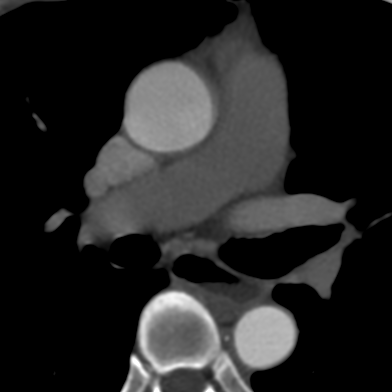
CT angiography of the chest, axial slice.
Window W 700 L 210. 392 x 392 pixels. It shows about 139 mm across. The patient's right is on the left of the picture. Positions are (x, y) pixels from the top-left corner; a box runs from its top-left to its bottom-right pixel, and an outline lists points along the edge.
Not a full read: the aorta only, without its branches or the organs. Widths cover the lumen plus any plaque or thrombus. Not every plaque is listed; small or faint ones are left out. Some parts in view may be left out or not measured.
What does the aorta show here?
Proximal ascending aorta (127, 66)-(211, 150): not aneurysmal, dissected or narrowed, about 30 mm across.
Descending aorta (234, 307)-(294, 367): single lumen, without aneurysm or stenosis, 23 x 20 mm. Lumen: near 350 HU.